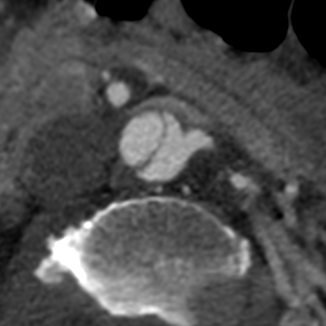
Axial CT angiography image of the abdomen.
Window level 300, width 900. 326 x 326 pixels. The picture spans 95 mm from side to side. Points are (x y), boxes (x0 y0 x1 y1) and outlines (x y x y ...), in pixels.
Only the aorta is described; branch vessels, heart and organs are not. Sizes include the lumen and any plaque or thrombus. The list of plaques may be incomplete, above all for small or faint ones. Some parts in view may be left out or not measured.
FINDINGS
Abdominal aorta outline (142 112 169 112 181 125 196 132 196 149 170 180 147 182 121 156 121 131): dissected, with a true and a false lumen, about 21 mm across. True lumen: outline (142 112 157 112 162 117 164 140 152 161 129 166 119 151 121 131), on the right anterior side. False lumen: outline (163 112 169 112 180 123 191 154 170 180 147 182 138 175 139 171 158 156 163 142 172 138 165 136), along the left posterior wall, about 430 HU.
Summary:
Dissection of the abdominal aorta.